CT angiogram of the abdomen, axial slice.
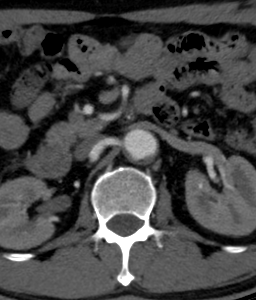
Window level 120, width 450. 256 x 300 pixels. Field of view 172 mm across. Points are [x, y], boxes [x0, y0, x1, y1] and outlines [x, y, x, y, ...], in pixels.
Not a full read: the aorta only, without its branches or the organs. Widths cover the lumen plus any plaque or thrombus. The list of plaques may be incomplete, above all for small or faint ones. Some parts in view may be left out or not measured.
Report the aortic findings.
[{"segment": "abdominal aorta", "location": "[124, 129, 155, 158]", "finding": "no aneurysm, dissection or stenosis", "size": "measuring 22 by 19 mm"}]